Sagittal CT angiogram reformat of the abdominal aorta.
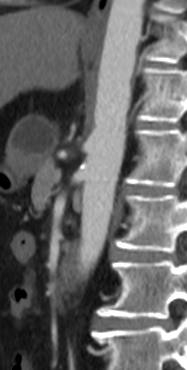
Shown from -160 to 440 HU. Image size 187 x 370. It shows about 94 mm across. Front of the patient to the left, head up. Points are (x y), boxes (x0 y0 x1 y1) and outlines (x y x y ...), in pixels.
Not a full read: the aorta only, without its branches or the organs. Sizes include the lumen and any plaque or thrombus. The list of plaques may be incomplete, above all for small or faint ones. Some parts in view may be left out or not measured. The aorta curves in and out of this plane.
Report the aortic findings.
Aorta from the descending thoracic part to the abdominal part outline (114 0 143 0 140 35 128 81 123 149 106 232 97 257 90 267 81 269 86 182 82 164 87 162 86 144 96 125 98 74): single lumen, without aneurysm or stenosis, greatest width here about 18 mm. Wall calcification: (82 167).